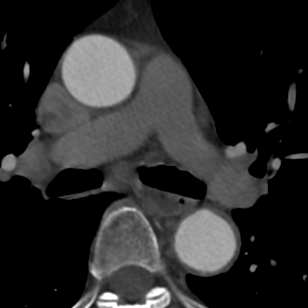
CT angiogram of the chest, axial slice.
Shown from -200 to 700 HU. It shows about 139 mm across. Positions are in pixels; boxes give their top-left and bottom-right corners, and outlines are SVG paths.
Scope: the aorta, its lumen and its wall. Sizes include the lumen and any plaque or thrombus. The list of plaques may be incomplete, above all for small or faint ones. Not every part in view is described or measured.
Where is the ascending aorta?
x1=62 y1=35 x2=135 y2=106.
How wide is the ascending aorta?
Measuring 34 by 32 mm.
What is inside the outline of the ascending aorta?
Patent lumen: about 370 HU.
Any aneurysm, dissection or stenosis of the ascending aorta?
No aneurysm, dissection or stenosis.
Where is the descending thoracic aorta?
x1=175 y1=210 x2=235 y2=272.
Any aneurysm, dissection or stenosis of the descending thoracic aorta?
Single lumen, without aneurysm or stenosis.
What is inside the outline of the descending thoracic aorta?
Patent lumen: about 360 HU.
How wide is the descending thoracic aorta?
28 x 27 mm.